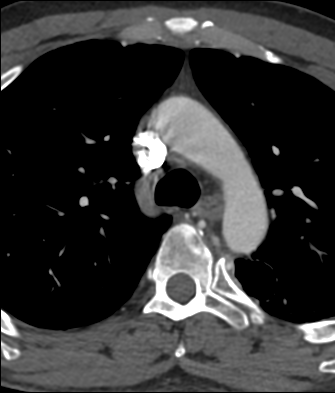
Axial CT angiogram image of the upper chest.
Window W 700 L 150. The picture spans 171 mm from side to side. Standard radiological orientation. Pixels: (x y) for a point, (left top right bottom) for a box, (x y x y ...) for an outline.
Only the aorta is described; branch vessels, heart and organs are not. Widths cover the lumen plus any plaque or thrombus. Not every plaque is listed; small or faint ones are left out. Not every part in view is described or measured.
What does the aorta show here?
Aortic arch outline (173 97 185 97 197 102 218 121 243 155 243 159 261 191 266 226 260 240 249 252 235 251 228 245 224 236 224 181 203 165 176 151 169 143 165 143 155 128 153 113 163 102): no aneurysm, dissection or stenosis, cut lengthwise, about 26 mm wide. Lumen: near 250 HU.